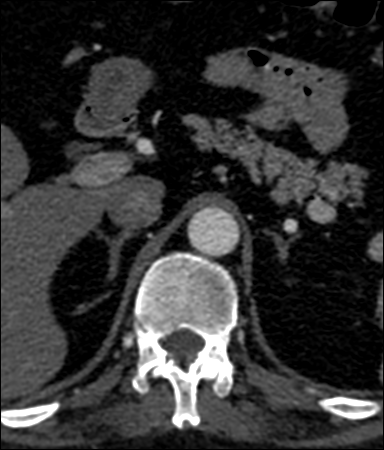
Transverse CT angiography image through the aorta.
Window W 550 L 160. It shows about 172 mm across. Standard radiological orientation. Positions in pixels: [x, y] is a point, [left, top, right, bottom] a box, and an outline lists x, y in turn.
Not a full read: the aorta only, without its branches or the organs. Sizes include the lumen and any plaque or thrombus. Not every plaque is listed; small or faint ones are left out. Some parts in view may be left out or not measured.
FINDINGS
Aorta [189, 209, 236, 254]: unremarkable, about 21 mm across. Contrast-filled lumen: near 240 HU.
IMPRESSION
Normal aorta here.